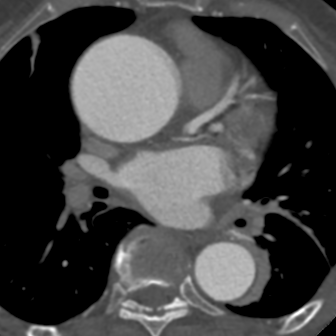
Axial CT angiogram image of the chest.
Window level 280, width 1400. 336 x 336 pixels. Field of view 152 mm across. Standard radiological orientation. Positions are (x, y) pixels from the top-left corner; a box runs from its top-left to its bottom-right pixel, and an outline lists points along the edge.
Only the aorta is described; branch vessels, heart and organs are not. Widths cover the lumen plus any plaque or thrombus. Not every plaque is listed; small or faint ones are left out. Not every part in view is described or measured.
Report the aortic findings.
Proximal ascending aorta: outline (117, 35) (143, 38) (157, 46) (172, 61) (178, 80) (178, 100) (173, 113) (151, 135) (134, 141) (111, 140) (98, 134) (81, 117) (73, 98) (73, 77) (84, 56) (96, 44)
- finding: aneurysmal dilatation
- size: about 48 mm across
- lumen: near 530 HU
Descending thoracic aorta: outline (219, 243) (231, 243) (242, 247) (253, 261) (250, 285) (238, 297) (230, 300) (216, 300) (199, 284) (195, 274) (198, 256) (208, 246)
- finding: single lumen, without aneurysm or stenosis
- size: 27 x 26 mm